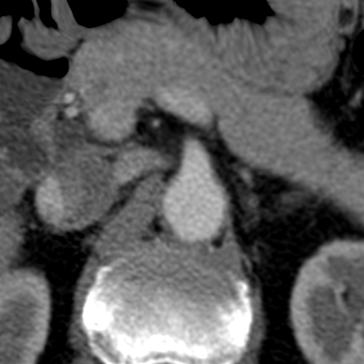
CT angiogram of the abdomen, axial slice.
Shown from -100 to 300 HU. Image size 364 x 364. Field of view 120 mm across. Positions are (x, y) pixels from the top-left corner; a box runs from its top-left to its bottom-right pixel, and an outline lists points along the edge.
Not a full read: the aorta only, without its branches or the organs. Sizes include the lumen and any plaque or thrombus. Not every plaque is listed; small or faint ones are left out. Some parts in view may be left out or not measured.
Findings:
Abdominal aorta (164, 173)-(223, 239): not aneurysmal, dissected or narrowed, measuring 23 by 20 mm.
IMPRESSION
No aneurysm, dissection or stenosis here.